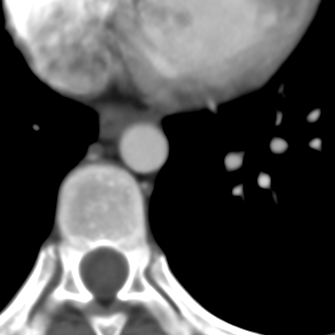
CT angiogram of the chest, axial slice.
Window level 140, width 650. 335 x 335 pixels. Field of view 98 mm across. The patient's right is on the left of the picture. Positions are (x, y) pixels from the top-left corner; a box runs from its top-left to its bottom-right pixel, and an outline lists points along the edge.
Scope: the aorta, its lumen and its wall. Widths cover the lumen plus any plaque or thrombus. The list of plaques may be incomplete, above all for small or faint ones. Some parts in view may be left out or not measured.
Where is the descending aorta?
(124, 129)-(162, 169).
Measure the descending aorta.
Measuring 13 by 11 mm.
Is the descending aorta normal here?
No aneurysm, dissection or stenosis.
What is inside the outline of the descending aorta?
Patent lumen: near 270 HU.